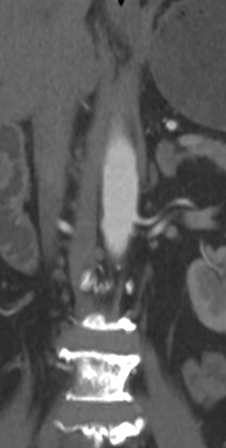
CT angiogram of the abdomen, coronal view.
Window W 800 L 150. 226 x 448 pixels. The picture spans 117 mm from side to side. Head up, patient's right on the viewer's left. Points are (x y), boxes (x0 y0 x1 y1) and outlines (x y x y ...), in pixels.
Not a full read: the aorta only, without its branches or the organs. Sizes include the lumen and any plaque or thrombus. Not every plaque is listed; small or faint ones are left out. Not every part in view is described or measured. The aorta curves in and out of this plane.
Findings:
Abdominal aorta (103 139 137 252): not aneurysmal, dissected or narrowed, up to about 17 mm wide on this picture.
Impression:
No aneurysm, dissection or stenosis here.